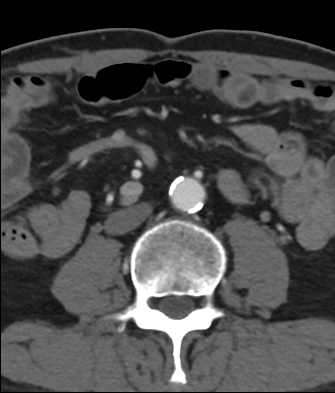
CT angiogram of the abdomen, axial slice.
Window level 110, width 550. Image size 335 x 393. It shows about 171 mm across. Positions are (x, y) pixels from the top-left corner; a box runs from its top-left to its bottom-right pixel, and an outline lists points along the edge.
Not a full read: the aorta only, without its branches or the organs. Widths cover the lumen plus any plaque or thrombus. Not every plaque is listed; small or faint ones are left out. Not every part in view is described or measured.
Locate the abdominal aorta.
Outline (179, 176) (195, 177) (206, 187) (207, 197) (203, 201) (202, 207) (194, 213) (183, 213) (170, 204) (169, 187).
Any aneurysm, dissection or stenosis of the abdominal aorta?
No aneurysm, dissection or stenosis.
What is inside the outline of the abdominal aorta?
Patent lumen: about 240 HU. Calcified plaque: (179, 179), on the right anterior side; (198, 207), along the left posterior wall.
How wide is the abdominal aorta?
Diameter about 20 mm.